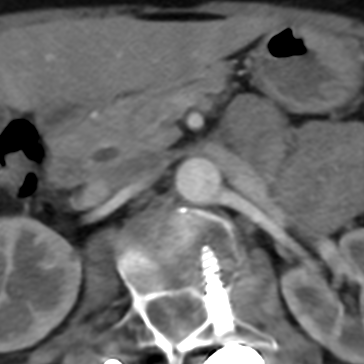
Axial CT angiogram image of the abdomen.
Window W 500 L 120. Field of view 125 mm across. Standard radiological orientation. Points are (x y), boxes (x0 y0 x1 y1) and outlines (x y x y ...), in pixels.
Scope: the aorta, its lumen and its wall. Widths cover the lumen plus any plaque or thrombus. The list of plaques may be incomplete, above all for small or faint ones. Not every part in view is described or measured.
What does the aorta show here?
Abdominal aorta (177 158 223 202): no aneurysm, dissection or stenosis, measuring 18 by 15 mm.